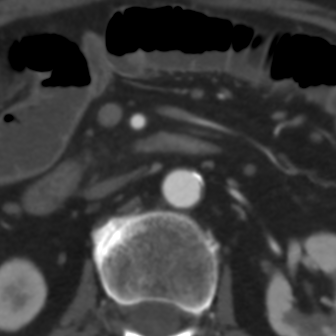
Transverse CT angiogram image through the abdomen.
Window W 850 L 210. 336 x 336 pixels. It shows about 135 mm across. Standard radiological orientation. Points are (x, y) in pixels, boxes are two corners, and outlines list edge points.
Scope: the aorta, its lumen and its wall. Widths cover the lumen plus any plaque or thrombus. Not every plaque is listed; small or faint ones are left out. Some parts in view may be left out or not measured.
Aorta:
Abdominal aorta (164, 171)-(203, 206): no aneurysm, dissection or stenosis, about 15 mm across. Calcified plaque: (197, 176), along the left anterior wall.
IMPRESSION
No aneurysm, dissection or stenosis here. Atherosclerosis, with calcified plaque.